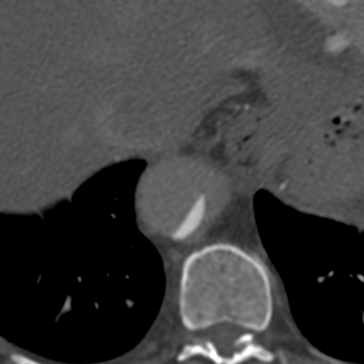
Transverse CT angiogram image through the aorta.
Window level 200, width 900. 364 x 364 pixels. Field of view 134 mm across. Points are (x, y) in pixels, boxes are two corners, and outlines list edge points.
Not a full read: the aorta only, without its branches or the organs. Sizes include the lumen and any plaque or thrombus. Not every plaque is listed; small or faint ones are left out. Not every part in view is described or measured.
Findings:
Aorta outline (167, 158) (183, 158) (211, 167) (226, 186) (222, 208) (203, 227) (184, 239) (174, 239) (153, 225) (139, 206) (139, 192) (148, 172): dissected segment, about 30 mm across. True lumen: outline (195, 192) (206, 193) (205, 217) (189, 236) (174, 239) (170, 232) (189, 211) (196, 199), on the left posterior side. Non-calcified wall material: (167, 193), around most of the circumference.
Conclusion:
Dissection of the aorta.